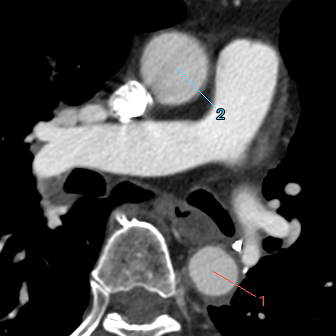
Axial CT angiography image of the chest.
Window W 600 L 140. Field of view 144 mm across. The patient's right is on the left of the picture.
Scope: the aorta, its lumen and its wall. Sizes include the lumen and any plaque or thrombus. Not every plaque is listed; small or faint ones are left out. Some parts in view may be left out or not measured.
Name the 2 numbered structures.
1. Contrast-filled lumen of the descending thoracic aorta.
2. Contrast-filled lumen of the ascending aorta.
No aneurysm, dissection or stenosis here.